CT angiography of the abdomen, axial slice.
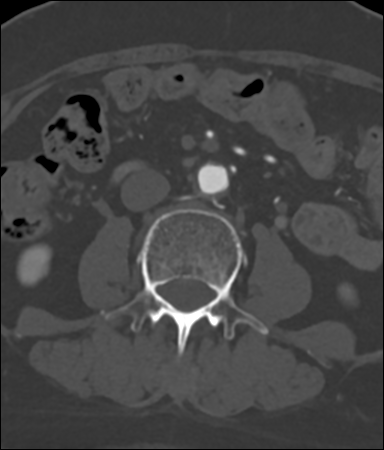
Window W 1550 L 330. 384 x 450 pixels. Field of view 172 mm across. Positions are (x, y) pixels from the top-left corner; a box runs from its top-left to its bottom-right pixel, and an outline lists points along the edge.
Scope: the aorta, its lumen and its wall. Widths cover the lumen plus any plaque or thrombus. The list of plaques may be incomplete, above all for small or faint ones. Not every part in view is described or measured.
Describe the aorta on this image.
[{"segment": "abdominal aorta", "location": "(195, 164)-(228, 194)", "finding": "no aneurysm, dissection or stenosis", "size": "measuring 16 by 14 mm"}]